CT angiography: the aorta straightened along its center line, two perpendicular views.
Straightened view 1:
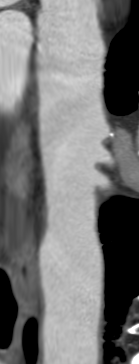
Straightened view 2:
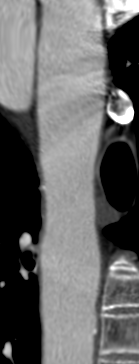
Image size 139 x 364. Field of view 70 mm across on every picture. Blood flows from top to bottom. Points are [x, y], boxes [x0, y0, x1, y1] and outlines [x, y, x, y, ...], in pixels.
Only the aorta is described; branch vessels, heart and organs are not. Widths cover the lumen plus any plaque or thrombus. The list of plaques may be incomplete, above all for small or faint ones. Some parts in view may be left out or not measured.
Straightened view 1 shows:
Aorta from the ascending part to the descending thoracic part [37, 0, 114, 363]: not aneurysmal, dissected or narrowed, greatest width here about 32 mm. Non-calcified wall material: [41, 344]; outline [39, 286, 43, 289, 44, 316, 39, 313, 39, 304, 42, 301, 39, 298].
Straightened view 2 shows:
Aorta from the ascending part to the descending thoracic part [37, 0, 105, 363]: single lumen, without aneurysm or stenosis, up to about 33 mm wide on this picture.
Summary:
No aneurysm, dissection or stenosis here. Atherosclerosis, with non-calcified plaque or thrombus.